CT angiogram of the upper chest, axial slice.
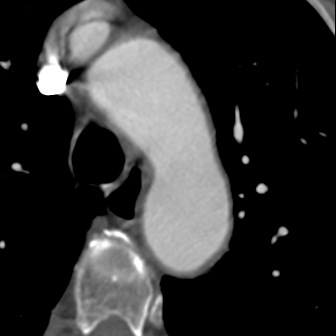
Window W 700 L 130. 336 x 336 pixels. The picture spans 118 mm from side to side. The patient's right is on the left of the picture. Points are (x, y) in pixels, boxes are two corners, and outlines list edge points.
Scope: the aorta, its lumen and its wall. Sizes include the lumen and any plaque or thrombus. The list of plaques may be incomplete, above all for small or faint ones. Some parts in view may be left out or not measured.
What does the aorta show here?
Aortic arch: outline (137, 38) (155, 42) (184, 71) (203, 115) (213, 163) (223, 180) (226, 232) (219, 246) (190, 270) (176, 270) (165, 264) (149, 245) (143, 215) (147, 197) (155, 184) (155, 166) (149, 155) (90, 94) (90, 71) (94, 63) (117, 44)
- finding: single lumen, without aneurysm or stenosis
- size: cut lengthwise, about 30 mm wide
- patent lumen: about 290 HU